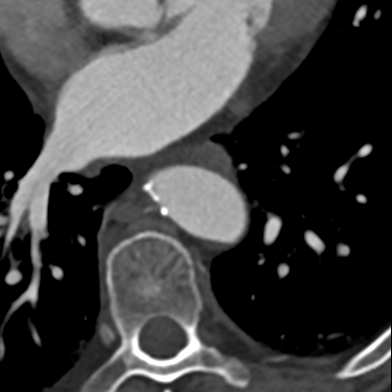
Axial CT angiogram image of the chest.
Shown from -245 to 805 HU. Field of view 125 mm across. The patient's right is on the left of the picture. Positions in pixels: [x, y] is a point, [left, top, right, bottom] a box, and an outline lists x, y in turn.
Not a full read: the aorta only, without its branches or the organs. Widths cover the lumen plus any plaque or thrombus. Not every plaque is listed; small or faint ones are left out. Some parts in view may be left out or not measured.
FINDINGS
Descending thoracic aorta outline [172, 168, 211, 172, 234, 189, 242, 203, 242, 227, 233, 240, 194, 234, 171, 215, 162, 215, 157, 210, 143, 192, 143, 182]: single lumen, without aneurysm or stenosis, seen along its length, about 19 mm in width. Lumen: near 440 HU. Wall calcification: [147, 187]; [164, 211].
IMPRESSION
No aneurysm, dissection or stenosis here. Atherosclerosis, with calcified plaque.